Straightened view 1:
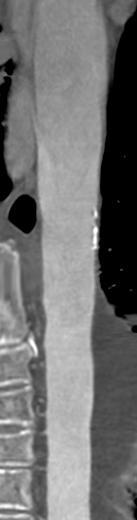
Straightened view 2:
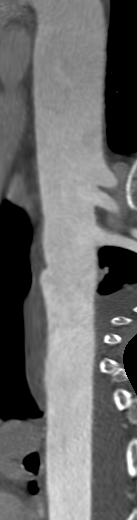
Straightened (curved planar) CT angiography reformats of the aorta in two planes at right angles.
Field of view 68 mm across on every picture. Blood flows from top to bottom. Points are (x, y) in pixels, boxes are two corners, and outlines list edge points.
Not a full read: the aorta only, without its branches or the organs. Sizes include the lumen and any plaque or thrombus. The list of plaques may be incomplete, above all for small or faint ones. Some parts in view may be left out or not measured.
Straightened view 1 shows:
Aorta from the ascending part to the descending thoracic part (33, 0)-(105, 519): borderline in width in the ascending part, below aneurysm size; no dissection or stenosis, greatest width here about 35 mm. Calcified plaque: (95, 230).
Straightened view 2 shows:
Aorta from the ascending part to the descending thoracic part (32, 0)-(110, 519): no aneurysm, dissection or stenosis, greatest width here about 34 mm.
IMPRESSION
Borderline calibre of the ascending aorta. Atherosclerosis, with aortic wall calcification.